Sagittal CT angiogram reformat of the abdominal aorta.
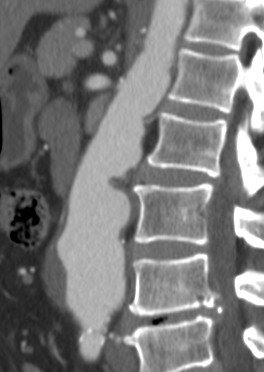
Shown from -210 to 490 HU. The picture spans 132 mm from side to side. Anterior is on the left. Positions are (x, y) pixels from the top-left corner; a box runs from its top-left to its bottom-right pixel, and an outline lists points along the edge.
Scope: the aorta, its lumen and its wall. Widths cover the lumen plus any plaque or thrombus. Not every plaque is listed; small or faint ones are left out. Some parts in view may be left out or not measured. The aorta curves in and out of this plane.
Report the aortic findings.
Aorta from the descending thoracic part to the abdominal part outline (156, 0) (187, 1) (173, 48) (177, 49) (173, 57) (177, 68) (161, 102) (141, 119) (146, 122) (142, 123) (138, 162) (109, 180) (79, 178) (76, 174) (88, 146) (119, 92) (116, 84) (139, 56) (135, 49) (144, 48) (136, 44) (147, 38): single lumen, without aneurysm or stenosis, greatest width here about 24 mm. Non-calcified wall material: (138, 51); (172, 69).
Abdominal aorta (41, 177)-(137, 348): aneurysmal dilatation, up to about 41 mm wide on this picture. Lumen: (93, 253), near 270 HU. Non-calcified wall material: outline (63, 219) (66, 224) (56, 249) (66, 272) (66, 302) (77, 321) (63, 306) (48, 298) (42, 276) (45, 256); (126, 269); outline (126, 191) (133, 195) (137, 203) (133, 214) (130, 213) (130, 202). Calcified plaque: (89, 330).